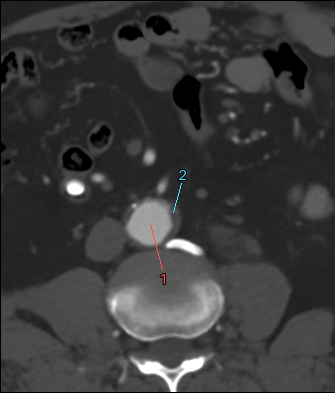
Transverse CT angiography image through the abdomen.
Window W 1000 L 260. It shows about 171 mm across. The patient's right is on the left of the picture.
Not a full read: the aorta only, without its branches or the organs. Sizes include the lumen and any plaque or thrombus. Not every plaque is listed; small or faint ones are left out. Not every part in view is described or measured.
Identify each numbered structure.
1. Contrast-filled lumen of the abdominal aorta.
2. Non-calcified plaque or thrombus in the abdominal aorta.
Mild dilatation of the abdominal aorta. Atherosclerosis, with non-calcified plaque or thrombus.